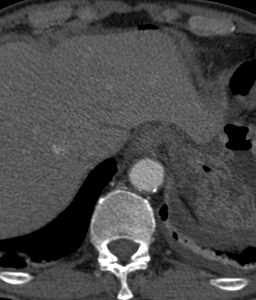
Axial CT angiogram image of the aorta.
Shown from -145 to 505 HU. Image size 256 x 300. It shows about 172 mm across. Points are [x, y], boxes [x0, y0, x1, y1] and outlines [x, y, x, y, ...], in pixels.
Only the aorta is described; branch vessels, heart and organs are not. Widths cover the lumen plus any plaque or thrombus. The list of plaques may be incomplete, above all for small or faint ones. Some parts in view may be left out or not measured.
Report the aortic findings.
Aorta [130, 158, 163, 191]: not aneurysmal, dissected or narrowed, 24 x 23 mm. Contrast-filled lumen: about 250 HU. Wall calcification: [154, 190], along the left posterior wall.